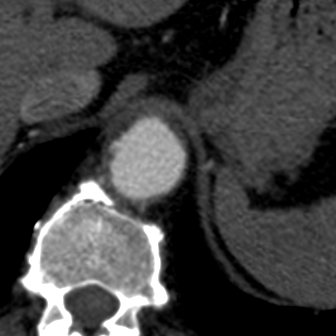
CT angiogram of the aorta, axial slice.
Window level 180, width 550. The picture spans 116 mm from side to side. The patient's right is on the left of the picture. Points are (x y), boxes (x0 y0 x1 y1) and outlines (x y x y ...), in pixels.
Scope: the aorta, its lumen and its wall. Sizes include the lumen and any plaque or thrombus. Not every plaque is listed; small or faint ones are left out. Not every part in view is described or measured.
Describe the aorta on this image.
Aorta (100 115 182 199): mildly dilated, diameter about 29 mm. Patent lumen: outline (144 119 157 119 172 134 182 150 182 168 168 189 147 197 133 197 114 183 112 163 119 150 115 143), about 270 HU. Non-calcified wall material: outline (131 115 140 115 141 119 113 144 117 151 111 163 111 173 106 174 100 162 102 140 118 120), along the right anterior wall, near 30 HU.